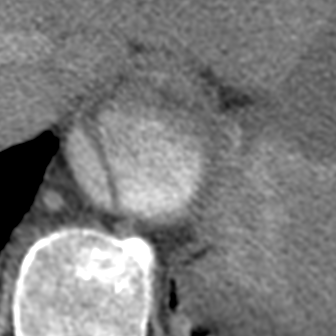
CT angiogram of the chest, axial slice.
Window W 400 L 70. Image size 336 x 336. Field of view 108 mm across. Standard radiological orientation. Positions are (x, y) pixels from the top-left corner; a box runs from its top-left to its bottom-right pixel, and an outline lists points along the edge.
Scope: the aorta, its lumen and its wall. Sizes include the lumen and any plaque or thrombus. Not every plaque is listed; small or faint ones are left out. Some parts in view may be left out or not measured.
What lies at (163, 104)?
Non-calcified plaque or thrombus in the descending thoracic aorta.
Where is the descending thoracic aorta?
(72, 80)-(226, 221).
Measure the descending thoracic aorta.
Diameter about 48 mm.
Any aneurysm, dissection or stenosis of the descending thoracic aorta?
Aneurysm with dissection.
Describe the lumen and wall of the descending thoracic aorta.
True lumen: outline (76, 130) (83, 133) (98, 154) (108, 189) (105, 202) (97, 202) (76, 175) (72, 164) (72, 134), on the right side. False lumen: outline (110, 113) (124, 113) (136, 121) (143, 116) (194, 140) (183, 148) (199, 150) (204, 172) (179, 213) (172, 210) (152, 221) (121, 209) (115, 195) (117, 176) (111, 174) (105, 156) (106, 151) (118, 155) (121, 141) (103, 123), on the posterior side, near 170 HU. Non-calcified plaque or thrombus: outline (130, 80) (174, 84) (216, 120) (226, 164) (218, 189) (201, 206) (184, 209) (196, 197) (205, 172) (202, 147) (190, 135) (143, 115) (127, 117) (114, 104) (98, 126) (104, 154) (84, 137) (82, 120) (88, 106) (105, 89), along the left anterior wall, near 40 HU.